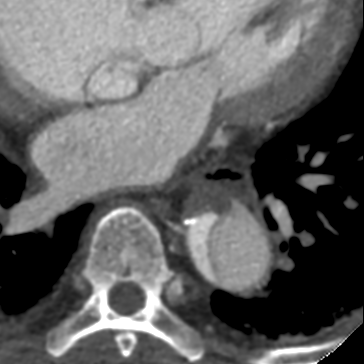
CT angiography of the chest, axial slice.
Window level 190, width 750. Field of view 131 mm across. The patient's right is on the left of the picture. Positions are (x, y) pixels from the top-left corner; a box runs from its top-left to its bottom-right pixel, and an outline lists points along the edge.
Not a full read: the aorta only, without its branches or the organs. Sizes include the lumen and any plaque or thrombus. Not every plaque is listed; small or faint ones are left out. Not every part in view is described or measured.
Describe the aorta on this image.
[{"segment": "descending thoracic aorta", "location": "(185, 185)-(268, 289)", "finding": "dissection", "size": "about 28 mm wide, cut at a slant", "true lumen": "(197, 237), along the right wall", "false lumen": "outline (236, 204) (251, 215) (266, 238) (268, 262) (254, 283) (243, 289) (227, 289) (216, 282) (214, 272) (217, 264) (207, 262) (205, 248) (211, 229) (228, 215) (235, 216), on the left posterior side, near 260 HU", "non-calcified plaque or thrombus": "outline (208, 185) (234, 187) (247, 198) (253, 211) (248, 212) (234, 201) (232, 215) (220, 217) (207, 209) (187, 218) (185, 208) (189, 200), along the anterior wall", "calcified plaque": "(192, 221), along the right anterior wall"}]